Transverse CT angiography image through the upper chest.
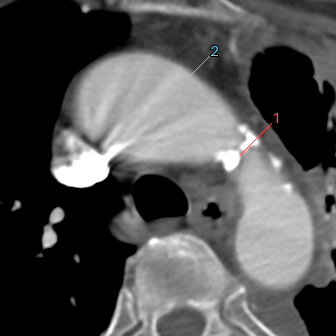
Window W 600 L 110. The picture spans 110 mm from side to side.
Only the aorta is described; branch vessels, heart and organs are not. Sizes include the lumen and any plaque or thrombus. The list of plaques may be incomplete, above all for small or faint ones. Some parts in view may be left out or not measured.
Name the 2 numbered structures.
1. Wall calcification in the aortic arch.
2. Patent lumen of the aortic arch.
No dissection or stenosis here. Atherosclerosis, with calcified plaque and non-calcified plaque or thrombus.